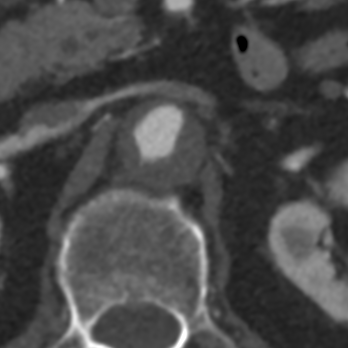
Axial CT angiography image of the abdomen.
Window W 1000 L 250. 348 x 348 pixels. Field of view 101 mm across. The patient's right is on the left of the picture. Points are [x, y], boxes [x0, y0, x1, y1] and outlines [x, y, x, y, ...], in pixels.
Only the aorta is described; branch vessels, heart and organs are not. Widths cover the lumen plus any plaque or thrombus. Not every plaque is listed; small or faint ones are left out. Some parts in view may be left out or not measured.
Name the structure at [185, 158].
Wall thickening in the abdominal aorta.
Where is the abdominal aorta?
Outline [152, 99, 182, 101, 206, 125, 206, 162, 182, 186, 146, 186, 122, 162, 120, 131, 124, 120, 140, 104].
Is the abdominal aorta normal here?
Non-enhancing wall thickening beside a narrowed lumen.
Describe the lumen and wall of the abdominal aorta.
Patent lumen: outline [157, 106, 173, 106, 183, 123, 166, 156, 143, 158, 133, 132], on the right anterior side, 30% of the cross-section. Wall thickening: [185, 158], around most of the circumference, about 50 HU.
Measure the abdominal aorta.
Diameter about 26 mm.